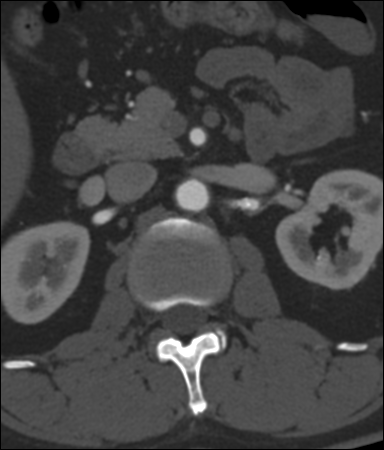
Axial CT angiogram image of the abdomen.
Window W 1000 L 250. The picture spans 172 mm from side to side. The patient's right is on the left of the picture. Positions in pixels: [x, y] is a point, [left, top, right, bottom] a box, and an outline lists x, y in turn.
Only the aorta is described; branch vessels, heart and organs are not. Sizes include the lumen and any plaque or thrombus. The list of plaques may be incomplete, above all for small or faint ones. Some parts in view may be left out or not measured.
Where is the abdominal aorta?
[176, 180, 207, 210].
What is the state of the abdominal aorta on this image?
Single lumen, without aneurysm or stenosis.
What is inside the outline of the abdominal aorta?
Lumen: near 440 HU.
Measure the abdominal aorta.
Diameter about 14 mm.